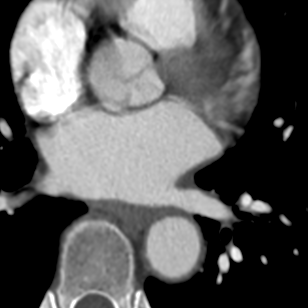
Axial CT angiography image of the chest.
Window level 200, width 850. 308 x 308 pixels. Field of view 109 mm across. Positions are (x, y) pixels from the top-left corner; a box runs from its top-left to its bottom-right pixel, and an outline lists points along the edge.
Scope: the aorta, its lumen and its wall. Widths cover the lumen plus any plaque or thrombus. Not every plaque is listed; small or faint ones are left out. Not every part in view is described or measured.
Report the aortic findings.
Descending thoracic aorta: (146, 217)-(200, 277)
- finding: no aneurysm, dissection or stenosis
- size: diameter about 21 mm